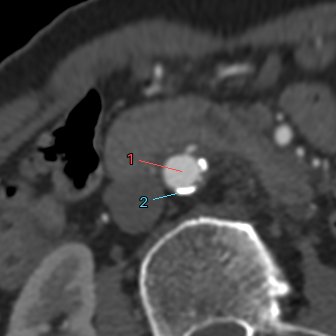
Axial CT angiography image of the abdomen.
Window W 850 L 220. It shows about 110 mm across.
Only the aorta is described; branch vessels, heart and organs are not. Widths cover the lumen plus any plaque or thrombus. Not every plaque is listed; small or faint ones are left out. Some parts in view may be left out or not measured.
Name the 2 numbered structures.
1. Contrast-filled lumen of the abdominal aorta.
2. Wall calcification in the abdominal aorta.
No aneurysm, dissection or stenosis here. Atherosclerosis, with calcified plaque.